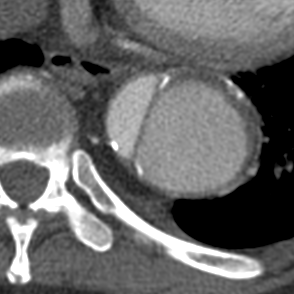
CT angiogram of the chest, axial slice.
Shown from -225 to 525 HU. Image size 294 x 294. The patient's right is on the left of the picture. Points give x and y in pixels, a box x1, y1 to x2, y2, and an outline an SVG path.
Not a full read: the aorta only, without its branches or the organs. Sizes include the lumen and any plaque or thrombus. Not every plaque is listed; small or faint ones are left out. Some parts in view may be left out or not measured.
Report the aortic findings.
Descending thoracic aorta x1=106 y1=62 x2=247 y2=195: dissection. True lumen: outline M154 72L162 77V84L148 118V127L144 129L135 159L122 158L116 152L115 139L106 132L110 102L129 78Z, along the right anterior wall, near 290 HU. False lumen: (x=202, y=145), on the left posterior side, about 210 HU. Calcified plaque: (x=114, y=145), on the right side; (x=166, y=79), along the anterior wall.